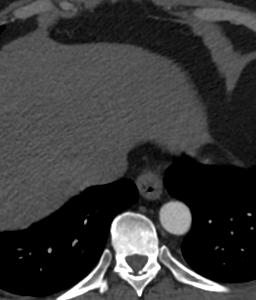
Transverse CT angiogram image through the chest.
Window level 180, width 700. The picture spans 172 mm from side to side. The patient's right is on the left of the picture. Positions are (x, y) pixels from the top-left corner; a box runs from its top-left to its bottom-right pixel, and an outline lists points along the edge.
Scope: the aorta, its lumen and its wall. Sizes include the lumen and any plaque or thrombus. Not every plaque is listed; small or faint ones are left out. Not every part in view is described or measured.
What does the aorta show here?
Descending thoracic aorta: outline (171, 202) (180, 203) (188, 210) (189, 224) (182, 233) (174, 233) (167, 230) (161, 222) (161, 209)
- finding: normal
- size: 22 x 20 mm
- contrast-filled lumen: about 290 HU